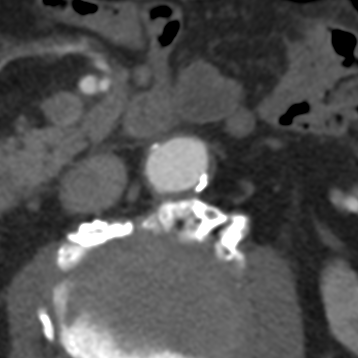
Axial CT angiogram image of the abdomen.
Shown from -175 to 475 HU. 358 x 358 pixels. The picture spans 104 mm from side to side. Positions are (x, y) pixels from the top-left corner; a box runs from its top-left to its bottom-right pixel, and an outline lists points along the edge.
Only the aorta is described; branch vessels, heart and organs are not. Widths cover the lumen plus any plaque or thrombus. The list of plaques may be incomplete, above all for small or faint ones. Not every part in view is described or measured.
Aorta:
Abdominal aorta outline (171, 138) (199, 140) (212, 160) (212, 172) (197, 192) (183, 197) (156, 197) (144, 176) (146, 147): not aneurysmal, dissected or narrowed, 21 x 18 mm. Contrast-filled lumen: (174, 165), about 290 HU. Wall calcification: (201, 185), on the left posterior side.
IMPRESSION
No aneurysm, dissection or stenosis here. Atherosclerosis, with aortic wall calcification.